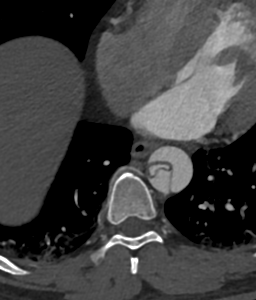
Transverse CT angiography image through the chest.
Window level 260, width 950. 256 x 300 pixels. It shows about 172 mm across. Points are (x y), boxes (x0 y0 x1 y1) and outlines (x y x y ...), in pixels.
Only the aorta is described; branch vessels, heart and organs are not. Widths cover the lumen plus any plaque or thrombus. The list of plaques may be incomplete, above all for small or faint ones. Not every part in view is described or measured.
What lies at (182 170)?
False lumen of the descending thoracic aorta.
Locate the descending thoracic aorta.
(150 147 191 192).
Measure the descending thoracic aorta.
32 x 28 mm.
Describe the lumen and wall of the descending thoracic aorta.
True lumen: (153 169), on the right side, near 350 HU. False lumen: (182 170), around most of the circumference, near 340 HU.
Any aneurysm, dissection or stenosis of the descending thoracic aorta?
Dissection, with two lumens.